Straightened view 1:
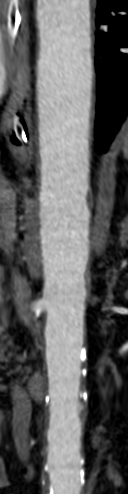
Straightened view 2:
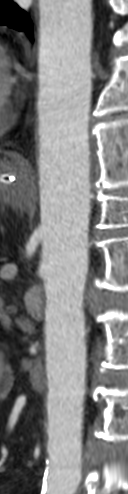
Straightened (curved planar) CT angiogram reformats of the aorta in two planes at right angles.
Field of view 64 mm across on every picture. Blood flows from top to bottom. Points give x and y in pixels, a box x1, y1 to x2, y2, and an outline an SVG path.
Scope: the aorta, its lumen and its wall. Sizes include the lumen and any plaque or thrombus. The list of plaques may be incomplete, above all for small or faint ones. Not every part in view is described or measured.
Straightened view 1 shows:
Aorta from the descending thoracic part to the abdominal part x1=35 y1=0 x2=97 y2=493: not aneurysmal, dissected or narrowed, up to about 26 mm wide on this picture. Non-calcified wall material: outline M89 0H96L94 12L97 21L92 28L89 19Z, about 20 HU. Wall calcification: (x=46, y=468); (x=47, y=399); (x=51, y=493); (x=82, y=473); (x=83, y=355); (x=83, y=372).
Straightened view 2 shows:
Aorta from the descending thoracic part to the abdominal part x1=33 y1=0 x2=95 y2=493: single lumen, without aneurysm or stenosis, up to about 28 mm wide on this picture. Non-calcified wall material: (x=38, y=18); (x=93, y=4). Wall calcification: (x=45, y=484).
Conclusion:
No aneurysm, dissection or stenosis here. Atherosclerosis, with calcified and non-calcified wall material.